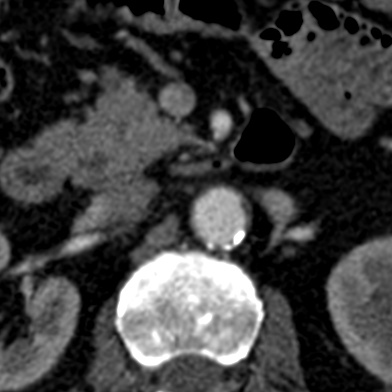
Axial CT angiography image of the abdomen.
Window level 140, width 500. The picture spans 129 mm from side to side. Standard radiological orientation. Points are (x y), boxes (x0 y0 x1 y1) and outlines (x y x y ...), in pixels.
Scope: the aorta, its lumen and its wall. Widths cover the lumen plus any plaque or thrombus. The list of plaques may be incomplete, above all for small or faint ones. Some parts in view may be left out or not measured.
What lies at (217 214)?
Lumen of the abdominal aorta.
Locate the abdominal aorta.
Outline (212 188 226 188 239 197 243 238 230 249 206 246 193 223 195 203).
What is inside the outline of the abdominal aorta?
Lumen: about 230 HU. Wall calcification: (238 237), along the left posterior wall.
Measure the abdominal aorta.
21 x 17 mm.
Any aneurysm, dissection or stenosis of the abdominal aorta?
No aneurysm, dissection or stenosis.